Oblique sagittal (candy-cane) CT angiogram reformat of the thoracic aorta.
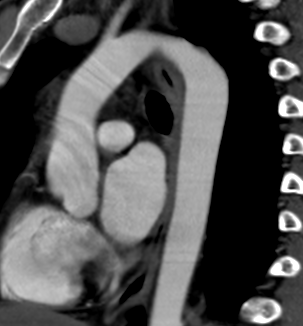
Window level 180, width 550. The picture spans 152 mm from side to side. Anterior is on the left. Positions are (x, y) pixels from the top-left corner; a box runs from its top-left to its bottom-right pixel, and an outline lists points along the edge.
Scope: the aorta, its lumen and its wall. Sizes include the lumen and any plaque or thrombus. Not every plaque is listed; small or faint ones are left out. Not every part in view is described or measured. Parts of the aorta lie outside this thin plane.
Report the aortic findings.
Aorta from the ascending part to the descending thoracic part outline (135, 32) (186, 42) (211, 58) (227, 82) (204, 226) (179, 325) (151, 325) (176, 206) (186, 99) (186, 81) (178, 64) (154, 47) (95, 111) (91, 122) (98, 172) (95, 197) (64, 197) (52, 190) (48, 172) (57, 116) (70, 78) (105, 38): unremarkable, up to about 24 mm wide on this picture.